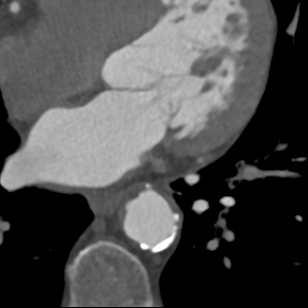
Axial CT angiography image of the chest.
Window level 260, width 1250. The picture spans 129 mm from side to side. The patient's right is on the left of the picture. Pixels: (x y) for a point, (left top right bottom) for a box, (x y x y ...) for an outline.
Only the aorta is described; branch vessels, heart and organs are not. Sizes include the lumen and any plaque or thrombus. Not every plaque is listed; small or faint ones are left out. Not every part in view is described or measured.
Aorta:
Descending thoracic aorta (122 185 179 249): no aneurysm, dissection or stenosis, short axis about 22 mm (oblique cut). Patent lumen: outline (146 187 156 191 169 204 173 211 171 220 174 224 167 237 155 241 142 238 135 241 124 232 122 221 126 214 126 202 135 198). Non-calcified plaque or thrombus: (133 193), on the right anterior side. Wall calcification: (161 246), on the left posterior side.
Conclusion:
No aneurysm, dissection or stenosis here. Atherosclerosis, with calcified plaque and non-calcified plaque or thrombus.